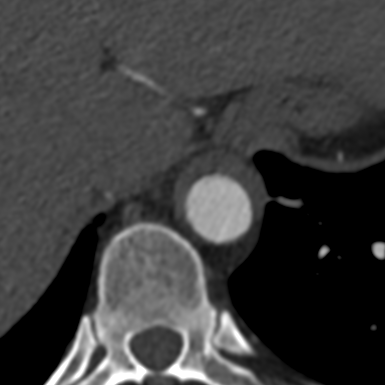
Axial CT angiography image of the chest.
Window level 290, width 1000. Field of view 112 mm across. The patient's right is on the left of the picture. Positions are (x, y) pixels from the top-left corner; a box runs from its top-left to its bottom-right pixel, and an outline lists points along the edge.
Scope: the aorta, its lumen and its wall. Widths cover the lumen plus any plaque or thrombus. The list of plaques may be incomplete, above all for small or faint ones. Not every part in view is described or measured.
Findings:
Descending aorta (175, 148)-(264, 241): non-enhancing wall thickening beside the lumen, about 27 mm across. Lumen: outline (217, 173) (235, 180) (245, 190) (252, 210) (250, 225) (229, 241) (210, 241) (198, 234) (186, 217) (184, 206) (193, 183), along the posterior wall, taking 55% of the vessel's area. Wall thickening: outline (210, 148) (235, 150) (257, 167) (264, 183) (264, 201) (257, 215) (253, 214) (246, 190) (219, 172) (193, 182) (183, 209) (177, 208) (177, 176) (194, 155), along the anterior wall, near 50 HU.
Conclusion:
Non-enhancing wall thickening of the descending aorta.